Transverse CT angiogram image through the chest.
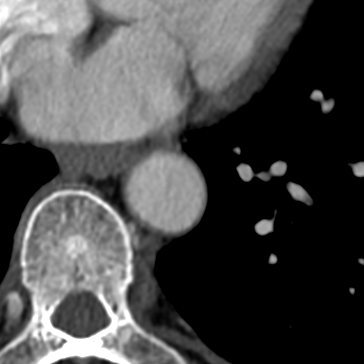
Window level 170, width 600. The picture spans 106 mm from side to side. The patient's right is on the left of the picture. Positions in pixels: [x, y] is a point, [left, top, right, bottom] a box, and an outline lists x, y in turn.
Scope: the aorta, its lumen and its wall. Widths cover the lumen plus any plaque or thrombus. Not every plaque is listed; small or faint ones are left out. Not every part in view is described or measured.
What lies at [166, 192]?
Contrast-filled lumen of the descending aorta.
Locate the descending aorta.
[128, 155, 203, 229].
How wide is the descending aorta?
Measuring 23 by 21 mm.
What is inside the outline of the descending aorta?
Contrast-filled lumen: near 240 HU.
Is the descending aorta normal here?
No aneurysm, dissection or stenosis.